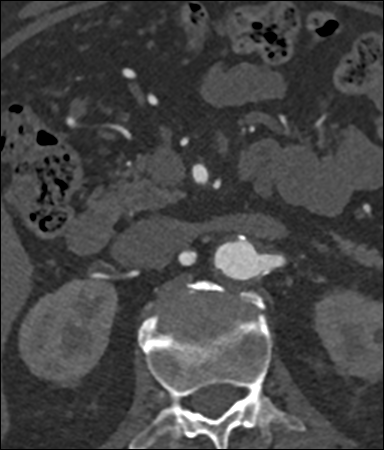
CT angiogram of the abdomen, axial slice.
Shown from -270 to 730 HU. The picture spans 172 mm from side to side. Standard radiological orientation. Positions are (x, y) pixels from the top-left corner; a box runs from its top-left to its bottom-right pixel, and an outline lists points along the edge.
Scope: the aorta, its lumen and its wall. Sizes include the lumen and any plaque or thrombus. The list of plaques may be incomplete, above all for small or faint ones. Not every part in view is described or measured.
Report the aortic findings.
Abdominal aorta (215, 234)-(264, 284): single lumen, without aneurysm or stenosis, 23 x 22 mm. Lumen: outline (240, 240) (249, 243) (258, 255) (263, 255) (264, 271) (248, 278) (234, 278) (216, 266) (215, 256) (218, 249) (227, 243), about 430 HU. Non-calcified plaque or thrombus: (229, 279), on the posterior side; (232, 239), on the anterior side; (258, 250), on the left anterior side. Calcified plaque: (242, 237), on the anterior side.